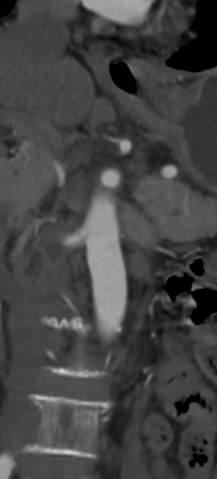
CT angiogram of the abdomen, coronal view.
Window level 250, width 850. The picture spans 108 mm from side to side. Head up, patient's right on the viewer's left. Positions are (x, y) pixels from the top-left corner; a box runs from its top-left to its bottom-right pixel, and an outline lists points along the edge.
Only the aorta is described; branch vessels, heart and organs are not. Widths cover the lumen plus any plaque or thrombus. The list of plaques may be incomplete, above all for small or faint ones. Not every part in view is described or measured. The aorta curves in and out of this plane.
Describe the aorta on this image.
Abdominal aorta outline (103, 191) (110, 191) (110, 198) (114, 199) (120, 233) (119, 248) (126, 272) (125, 309) (120, 328) (112, 338) (102, 338) (102, 334) (99, 333) (87, 250) (80, 243) (80, 234) (92, 199): no aneurysm, dissection or stenosis, up to about 19 mm wide on this picture.